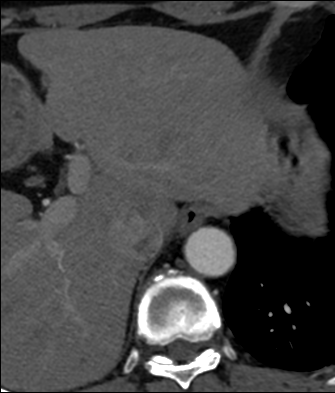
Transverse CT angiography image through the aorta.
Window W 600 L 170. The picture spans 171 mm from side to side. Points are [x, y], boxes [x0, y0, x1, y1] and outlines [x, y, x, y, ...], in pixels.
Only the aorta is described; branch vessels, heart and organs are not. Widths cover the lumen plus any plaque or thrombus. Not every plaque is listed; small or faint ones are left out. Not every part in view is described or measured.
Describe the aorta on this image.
Aorta outline [199, 229, 216, 229, 230, 240, 232, 262, 219, 274, 208, 274, 195, 269, 187, 257, 186, 246, 189, 238]: not aneurysmal, dissected or narrowed, measuring 25 by 23 mm. Contrast-filled lumen: near 240 HU.